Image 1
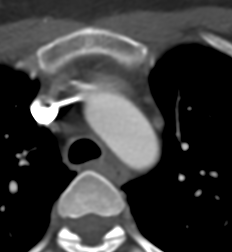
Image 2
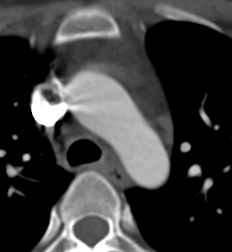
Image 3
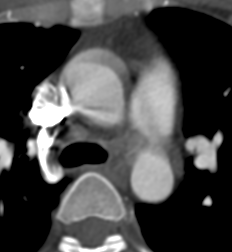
Axial CT angiogram series of the aorta from top to bottom.
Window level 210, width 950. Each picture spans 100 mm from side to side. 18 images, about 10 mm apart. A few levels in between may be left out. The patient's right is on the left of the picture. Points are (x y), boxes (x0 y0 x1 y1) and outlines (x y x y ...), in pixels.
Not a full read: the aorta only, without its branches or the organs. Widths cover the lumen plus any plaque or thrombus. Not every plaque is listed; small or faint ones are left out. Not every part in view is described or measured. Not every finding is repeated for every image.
Image 1. Aortic arch (85 86 157 169): unremarkable, cut lengthwise, about 20 mm wide.
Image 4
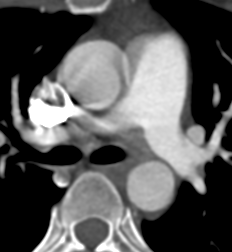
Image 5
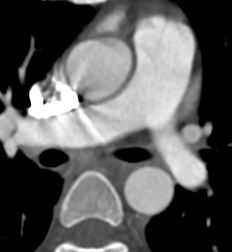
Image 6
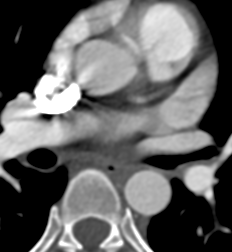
Image 5. Ascending aorta (66 40 131 100): unremarkable, 28 x 25 mm. Descending aorta (125 166 173 214): normal, about 21 mm across.
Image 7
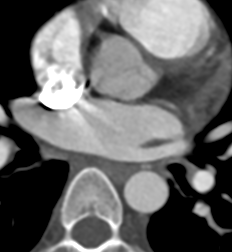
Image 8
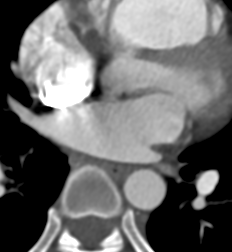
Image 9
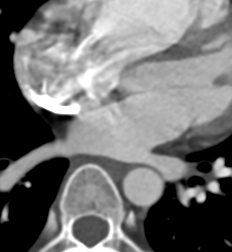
Image 9. Descending aorta (124 168 162 204): unremarkable, 17 x 16 mm.
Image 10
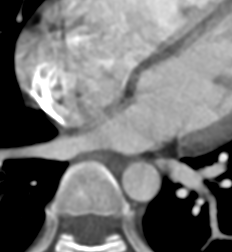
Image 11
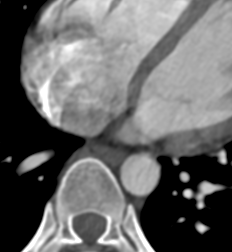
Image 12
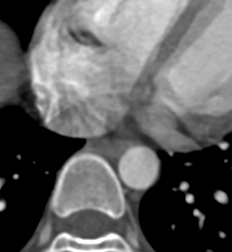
Image 12. Descending aorta (119 146 157 187): normal, diameter about 17 mm.
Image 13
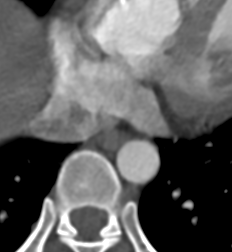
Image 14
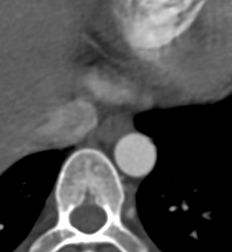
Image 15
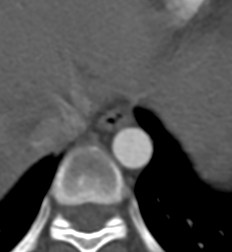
Image 13. Descending aorta (118 142 157 181): normal, about 18 mm across.
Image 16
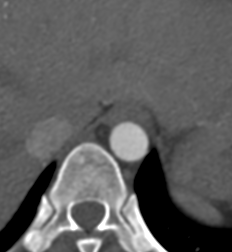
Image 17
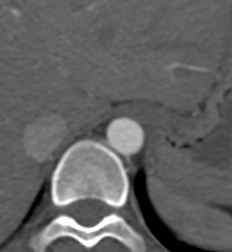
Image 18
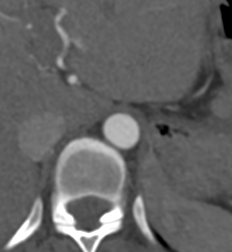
Image 18. Aorta (104 115 137 147): unremarkable, diameter about 15 mm.
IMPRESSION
No aneurysm, dissection or stenosis on these images.